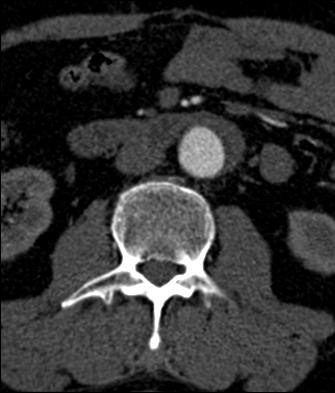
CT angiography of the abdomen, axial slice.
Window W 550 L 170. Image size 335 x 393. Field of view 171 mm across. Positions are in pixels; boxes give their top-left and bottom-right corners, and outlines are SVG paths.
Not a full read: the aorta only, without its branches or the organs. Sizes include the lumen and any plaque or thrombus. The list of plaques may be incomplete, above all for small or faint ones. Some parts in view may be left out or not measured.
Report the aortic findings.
[{"segment": "abdominal aorta", "location": "outline M207 117L224 118L232 122L240 131L243 148L239 160L229 171L217 175L199 176L183 165L181 147L187 129L198 119Z", "finding": "aneurysm", "size": "diameter about 32 mm", "lumen": "outline M193 127H203L209 130L219 140L222 147V165L212 175H196L181 161L182 140Z, on the right posterior side, near 260 HU", "non-calcified wall material": "outline M207 117L227 119L240 131L243 146L238 145L234 148L235 155L233 157L237 162L227 172H217L223 165L224 159L220 140L206 127L192 125L198 119Z, along the left anterior wall, near 30 HU"}]